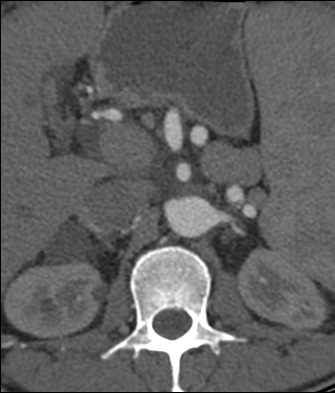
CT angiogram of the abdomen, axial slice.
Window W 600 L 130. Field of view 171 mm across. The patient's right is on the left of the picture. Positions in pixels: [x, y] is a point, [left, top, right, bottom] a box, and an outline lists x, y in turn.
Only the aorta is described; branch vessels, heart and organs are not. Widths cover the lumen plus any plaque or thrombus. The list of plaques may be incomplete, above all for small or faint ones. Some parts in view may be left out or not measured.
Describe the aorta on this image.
Abdominal aorta: [166, 198, 216, 236]
- finding: no aneurysm, dissection or stenosis
- size: short axis about 20 mm (oblique cut)